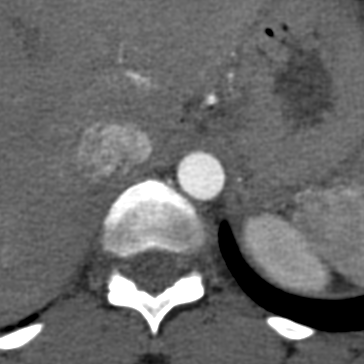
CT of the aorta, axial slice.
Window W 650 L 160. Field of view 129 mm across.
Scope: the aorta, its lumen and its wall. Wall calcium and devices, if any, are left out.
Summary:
This is an arterial-phase CT angiogram. The aortic blood measures about 400 HU. Normal aorta.